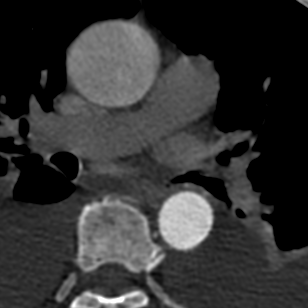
CT angiogram of the chest, axial slice.
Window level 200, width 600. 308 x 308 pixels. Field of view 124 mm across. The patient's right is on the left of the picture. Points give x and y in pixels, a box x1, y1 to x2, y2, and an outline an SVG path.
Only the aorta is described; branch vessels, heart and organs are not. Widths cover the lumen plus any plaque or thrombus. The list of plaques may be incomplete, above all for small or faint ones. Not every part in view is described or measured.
Findings:
Ascending aorta x1=68 y1=21 x2=157 y2=105: borderline calibre; not dissected or narrowed, diameter about 35 mm. Contrast-filled lumen: about 180 HU.
Descending thoracic aorta x1=158 y1=191 x2=212 y2=249: not aneurysmal, dissected or narrowed, 24 x 22 mm. Contrast-filled lumen: about 360 HU.
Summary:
Borderline calibre of the ascending aorta.